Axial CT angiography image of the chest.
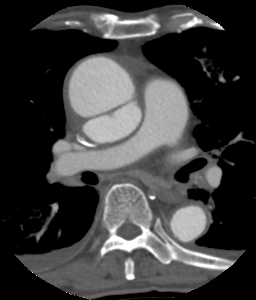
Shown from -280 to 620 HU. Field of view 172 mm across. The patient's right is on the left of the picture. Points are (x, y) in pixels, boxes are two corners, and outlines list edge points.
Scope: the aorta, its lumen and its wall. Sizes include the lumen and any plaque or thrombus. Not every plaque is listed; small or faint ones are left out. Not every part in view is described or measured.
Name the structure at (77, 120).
Non-calcified wall material in the ascending aorta.
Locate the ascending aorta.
(66, 57)-(141, 142).
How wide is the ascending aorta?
Measuring 58 by 48 mm.
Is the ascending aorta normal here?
Aneurysmal dilatation.
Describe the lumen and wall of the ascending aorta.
Lumen: about 360 HU. Non-calcified wall material: outline (71, 72) (72, 75) (69, 81) (69, 85) (67, 87) (70, 104) (72, 108) (76, 113) (83, 117) (91, 116) (94, 117) (89, 119) (82, 126) (81, 132) (72, 124) (67, 112) (66, 88) (68, 86) (67, 80), along the right wall.
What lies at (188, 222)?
Lumen of the descending aorta.
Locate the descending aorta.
(171, 206)-(205, 241).
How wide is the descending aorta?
Measuring 26 by 22 mm.
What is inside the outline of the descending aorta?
Lumen: about 400 HU.
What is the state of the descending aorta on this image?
No aneurysm, dissection or stenosis.